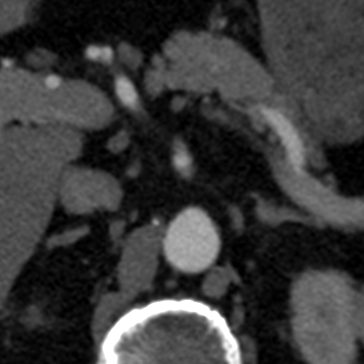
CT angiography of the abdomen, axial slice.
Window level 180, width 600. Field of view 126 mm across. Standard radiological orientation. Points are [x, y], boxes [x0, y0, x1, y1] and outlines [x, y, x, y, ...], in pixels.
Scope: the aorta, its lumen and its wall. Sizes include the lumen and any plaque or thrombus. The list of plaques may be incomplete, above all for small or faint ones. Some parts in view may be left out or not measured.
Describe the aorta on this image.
Abdominal aorta: outline [187, 211, 201, 213, 215, 233, 213, 256, 203, 266, 195, 268, 175, 264, 165, 248, 171, 225]
- finding: unremarkable
- size: measuring 20 by 17 mm